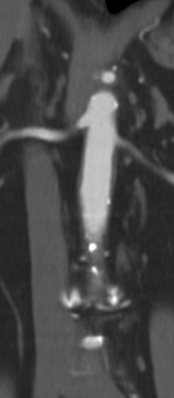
Coronal CT angiography reformat of the abdominal aorta.
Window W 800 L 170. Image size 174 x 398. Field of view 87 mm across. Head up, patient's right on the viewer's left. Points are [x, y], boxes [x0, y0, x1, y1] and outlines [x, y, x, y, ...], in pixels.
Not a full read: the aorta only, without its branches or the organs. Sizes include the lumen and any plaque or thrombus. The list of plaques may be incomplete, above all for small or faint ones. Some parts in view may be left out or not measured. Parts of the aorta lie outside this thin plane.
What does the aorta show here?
Abdominal aorta [80, 92, 117, 258]: not aneurysmal, dissected or narrowed, cut off-center by this plane. Non-calcified plaque or thrombus: [99, 252], about 80 HU. Wall calcification: [92, 247].